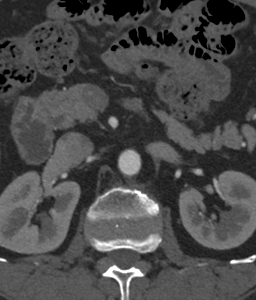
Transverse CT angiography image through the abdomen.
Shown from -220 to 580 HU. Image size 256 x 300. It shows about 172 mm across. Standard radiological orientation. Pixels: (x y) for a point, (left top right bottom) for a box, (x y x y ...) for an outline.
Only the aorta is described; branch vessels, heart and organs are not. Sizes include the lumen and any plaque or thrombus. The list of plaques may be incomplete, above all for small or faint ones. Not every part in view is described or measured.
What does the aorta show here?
Abdominal aorta (119 151 139 173): no aneurysm, dissection or stenosis, about 15 mm across. Contrast-filled lumen: about 310 HU.